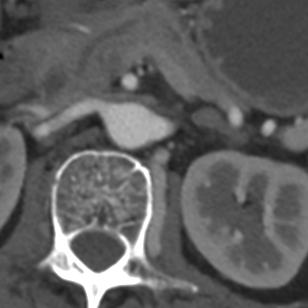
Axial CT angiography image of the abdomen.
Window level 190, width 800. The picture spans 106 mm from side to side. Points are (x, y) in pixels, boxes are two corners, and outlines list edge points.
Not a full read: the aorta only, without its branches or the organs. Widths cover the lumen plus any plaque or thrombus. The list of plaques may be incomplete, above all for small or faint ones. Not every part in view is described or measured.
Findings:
Abdominal aorta (108, 104)-(154, 146): no aneurysm, dissection or stenosis, 17 x 15 mm. Contrast-filled lumen: near 340 HU.
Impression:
No aneurysm, dissection or stenosis here.